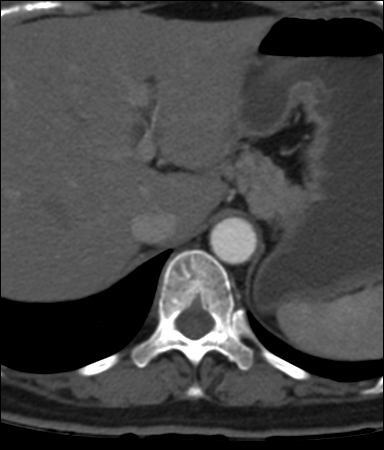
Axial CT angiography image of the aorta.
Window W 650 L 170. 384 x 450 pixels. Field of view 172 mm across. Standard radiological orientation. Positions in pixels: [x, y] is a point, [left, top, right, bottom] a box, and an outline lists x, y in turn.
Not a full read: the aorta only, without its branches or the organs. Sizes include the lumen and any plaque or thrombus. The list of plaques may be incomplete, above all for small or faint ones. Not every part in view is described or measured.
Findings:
Aorta [212, 218, 255, 261]: normal, 20 x 20 mm. Patent lumen: about 290 HU.
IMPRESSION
Normal aorta here.